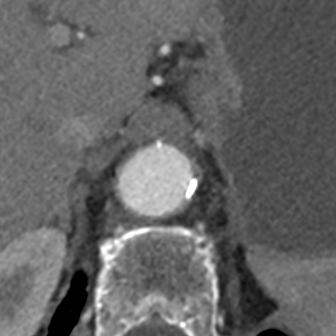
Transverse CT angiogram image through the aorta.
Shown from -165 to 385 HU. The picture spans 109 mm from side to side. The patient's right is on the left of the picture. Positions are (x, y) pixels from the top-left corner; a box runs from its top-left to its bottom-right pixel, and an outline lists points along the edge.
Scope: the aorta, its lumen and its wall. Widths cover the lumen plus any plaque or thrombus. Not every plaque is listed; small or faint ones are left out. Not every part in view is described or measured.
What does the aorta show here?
Aorta outline (152, 142) (173, 148) (196, 177) (194, 192) (162, 213) (138, 211) (125, 200) (121, 186) (127, 165): no aneurysm, dissection or stenosis, 24 x 22 mm. Lumen: about 250 HU. Wall calcification: (190, 191), along the left wall.